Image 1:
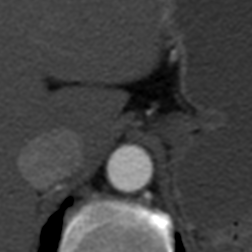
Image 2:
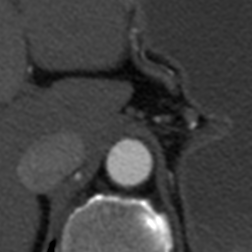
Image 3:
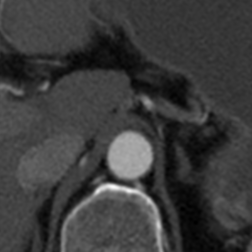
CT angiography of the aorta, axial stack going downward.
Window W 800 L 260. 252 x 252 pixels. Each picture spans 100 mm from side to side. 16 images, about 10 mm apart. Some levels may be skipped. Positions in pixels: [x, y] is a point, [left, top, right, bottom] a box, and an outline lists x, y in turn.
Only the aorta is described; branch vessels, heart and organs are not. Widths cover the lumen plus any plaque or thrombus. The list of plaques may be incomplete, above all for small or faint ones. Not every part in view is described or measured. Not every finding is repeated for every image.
Image 1. Aorta [108, 145, 151, 190]: normal, about 18 mm across.
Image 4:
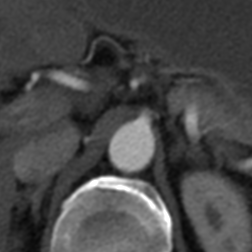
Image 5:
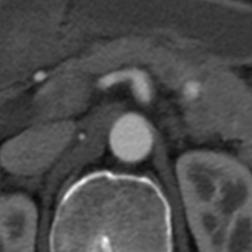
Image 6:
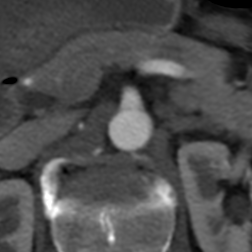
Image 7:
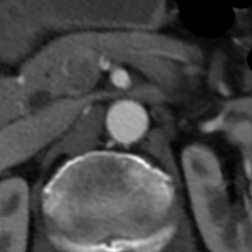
Image 7. Abdominal aorta [107, 100, 146, 143]: normal, measuring 17 by 16 mm.
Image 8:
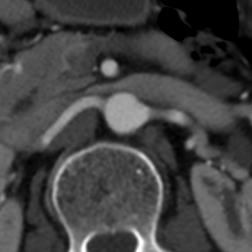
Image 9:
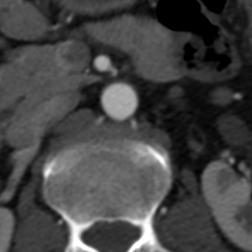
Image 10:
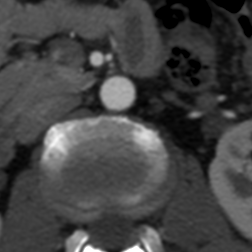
Image 8. Abdominal aorta [105, 93, 148, 133]: unremarkable, diameter about 17 mm.
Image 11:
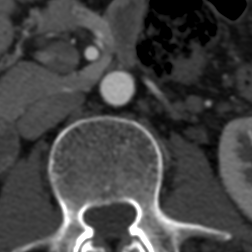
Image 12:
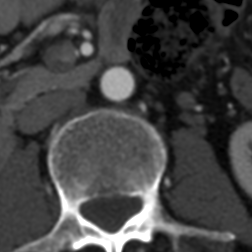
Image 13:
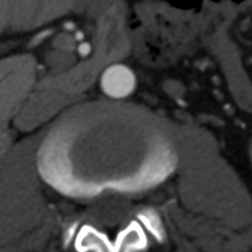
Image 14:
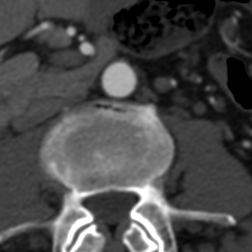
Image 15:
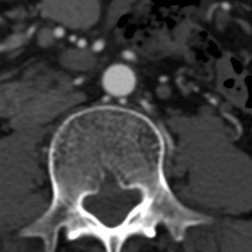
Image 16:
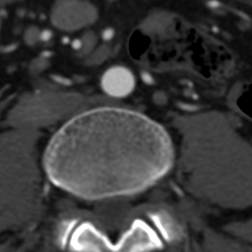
Image 12. Abdominal aorta [102, 68, 133, 99]: normal, about 13 mm across.
IMPRESSION
Normal aorta on these images.